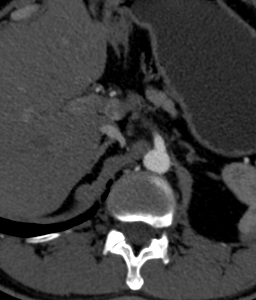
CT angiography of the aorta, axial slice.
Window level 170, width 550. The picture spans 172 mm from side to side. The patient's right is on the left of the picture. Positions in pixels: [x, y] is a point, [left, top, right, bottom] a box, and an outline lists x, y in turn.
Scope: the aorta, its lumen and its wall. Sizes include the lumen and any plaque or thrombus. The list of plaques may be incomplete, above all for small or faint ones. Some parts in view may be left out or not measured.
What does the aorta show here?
[{"segment": "aorta", "location": "[145, 143, 169, 172]", "finding": "unremarkable", "size": "measuring 19 by 16 mm"}]